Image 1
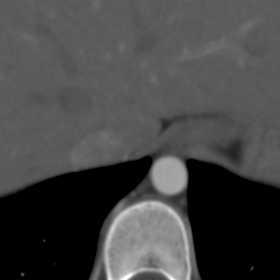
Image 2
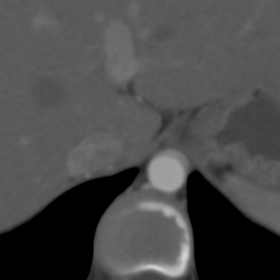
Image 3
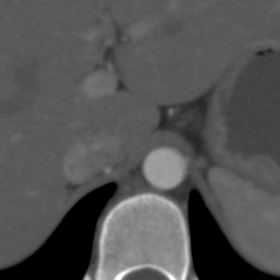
Consecutive axial CT angiography images running from head to feet.
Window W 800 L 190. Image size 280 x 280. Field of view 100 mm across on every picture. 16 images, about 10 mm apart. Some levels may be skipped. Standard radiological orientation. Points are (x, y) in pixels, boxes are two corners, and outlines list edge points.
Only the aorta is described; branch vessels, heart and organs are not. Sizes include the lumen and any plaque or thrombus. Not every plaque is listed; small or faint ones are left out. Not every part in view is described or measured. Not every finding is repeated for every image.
Image 2. Aorta (149, 156)-(182, 191): not aneurysmal, dissected or narrowed, about 13 mm across.
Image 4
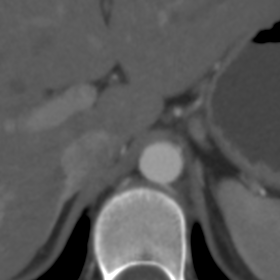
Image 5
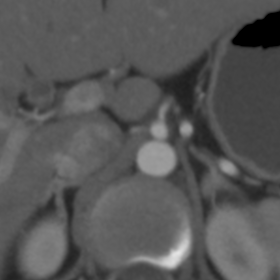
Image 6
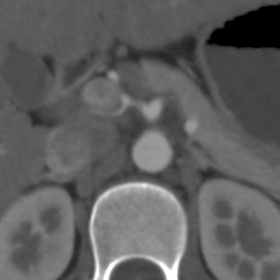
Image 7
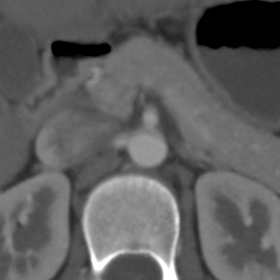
Image 7. Abdominal aorta (129, 133)-(163, 164): no aneurysm, dissection or stenosis, about 12 mm across.
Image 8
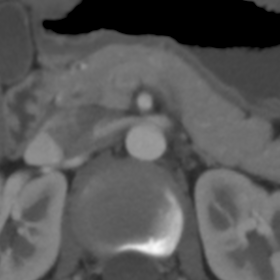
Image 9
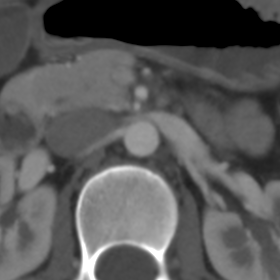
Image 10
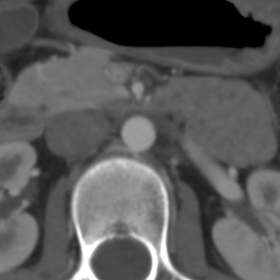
Image 10. Abdominal aorta (123, 118)-(152, 149): no aneurysm, dissection or stenosis, about 11 mm across.
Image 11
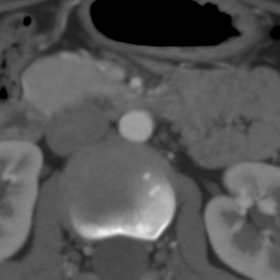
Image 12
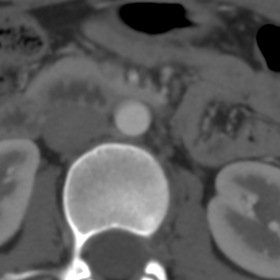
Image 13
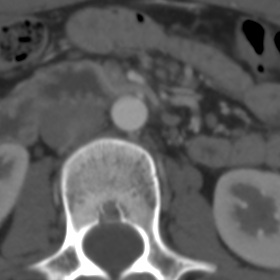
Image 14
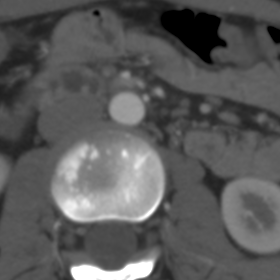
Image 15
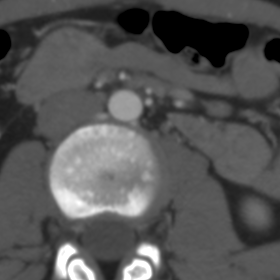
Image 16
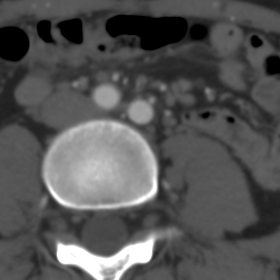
Image 16. Right iliac artery (95, 87)-(116, 106): no aneurysm, dissection or stenosis, short axis about 7 mm (oblique cut). Left iliac artery (129, 102)-(150, 121): not aneurysmal, dissected or narrowed, about 7 mm wide, cut at a slant.
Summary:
No aneurysm, dissection or stenosis on these images.